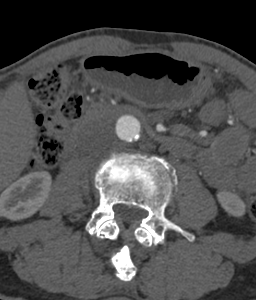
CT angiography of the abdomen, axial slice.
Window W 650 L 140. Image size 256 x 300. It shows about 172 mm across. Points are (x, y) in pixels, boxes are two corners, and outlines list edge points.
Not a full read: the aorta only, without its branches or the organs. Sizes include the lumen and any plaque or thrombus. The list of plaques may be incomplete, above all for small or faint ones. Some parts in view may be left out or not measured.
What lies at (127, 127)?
Contrast-filled lumen of the abdominal aorta.
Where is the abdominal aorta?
(116, 116)-(139, 141).
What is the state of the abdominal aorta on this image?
No aneurysm, dissection or stenosis.
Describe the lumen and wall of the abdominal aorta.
Contrast-filled lumen: about 270 HU. Wall calcification: (130, 139), on the posterior side; (136, 136), along the left posterior wall.
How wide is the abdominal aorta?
18 x 16 mm.